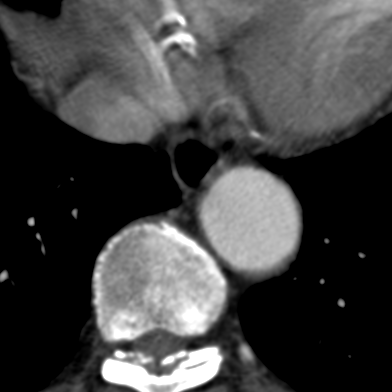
CT angiography of the chest, axial slice.
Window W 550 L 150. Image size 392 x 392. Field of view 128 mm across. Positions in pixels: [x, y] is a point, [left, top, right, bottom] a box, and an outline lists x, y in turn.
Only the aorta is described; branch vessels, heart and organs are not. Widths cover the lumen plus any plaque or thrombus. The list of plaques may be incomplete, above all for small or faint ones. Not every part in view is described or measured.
FINDINGS
Descending thoracic aorta outline [237, 168, 252, 168, 268, 174, 289, 193, 295, 205, 295, 244, 278, 263, 266, 269, 235, 267, 214, 248, 202, 222, 202, 205, 212, 186, 226, 172]: not aneurysmal, dissected or narrowed, about 30 mm wide, cut at a slant.
Conclusion:
No aneurysm, dissection or stenosis here.